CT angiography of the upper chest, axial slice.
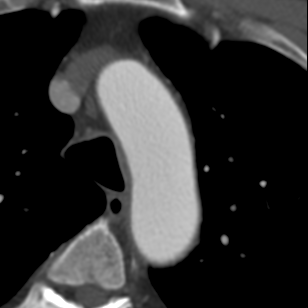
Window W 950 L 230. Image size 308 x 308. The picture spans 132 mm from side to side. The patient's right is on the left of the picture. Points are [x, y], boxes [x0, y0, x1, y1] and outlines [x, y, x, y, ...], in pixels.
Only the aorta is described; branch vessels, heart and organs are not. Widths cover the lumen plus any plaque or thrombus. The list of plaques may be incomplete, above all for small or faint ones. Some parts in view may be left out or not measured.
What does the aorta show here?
[{"segment": "aortic arch", "location": "[97, 60, 198, 262]", "finding": "single lumen, without aneurysm or stenosis", "size": "cut lengthwise, about 28 mm wide"}]